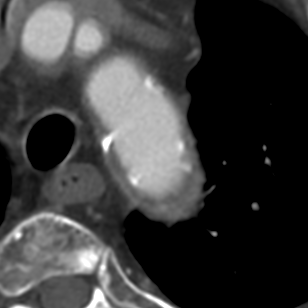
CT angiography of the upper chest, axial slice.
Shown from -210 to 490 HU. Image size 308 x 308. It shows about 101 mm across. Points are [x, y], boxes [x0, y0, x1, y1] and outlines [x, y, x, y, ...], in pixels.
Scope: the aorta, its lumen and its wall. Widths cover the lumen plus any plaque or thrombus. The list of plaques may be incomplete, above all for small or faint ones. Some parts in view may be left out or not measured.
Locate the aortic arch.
Outline [114, 61, 125, 61, 141, 77, 151, 77, 158, 84, 177, 121, 177, 134, 193, 155, 193, 168, 188, 173, 178, 173, 162, 189, 137, 189, 128, 176, 122, 155, 104, 148, 110, 125, 93, 104, 89, 84, 102, 67].
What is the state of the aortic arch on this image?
No aneurysm, dissection or stenosis.
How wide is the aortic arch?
Cut lengthwise, about 22 mm wide.
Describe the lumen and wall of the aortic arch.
Contrast-filled lumen: near 300 HU. Wall calcification: [106, 142]; [134, 181].